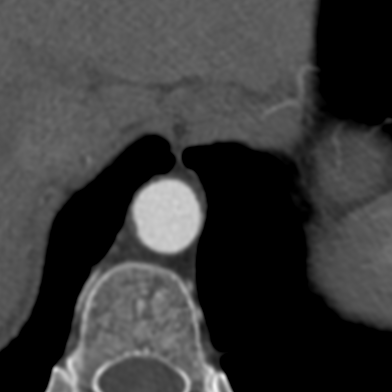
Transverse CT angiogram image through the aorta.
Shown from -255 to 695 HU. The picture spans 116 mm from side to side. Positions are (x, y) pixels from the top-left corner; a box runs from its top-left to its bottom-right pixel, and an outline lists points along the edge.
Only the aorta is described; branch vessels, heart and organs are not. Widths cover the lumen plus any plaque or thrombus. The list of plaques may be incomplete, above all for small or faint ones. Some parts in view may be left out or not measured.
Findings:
Aorta outline (160, 179) (183, 182) (199, 203) (199, 230) (174, 253) (151, 249) (137, 235) (132, 216) (137, 195): no aneurysm, dissection or stenosis, 22 x 20 mm.
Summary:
No aneurysm, dissection or stenosis here.